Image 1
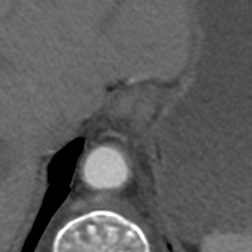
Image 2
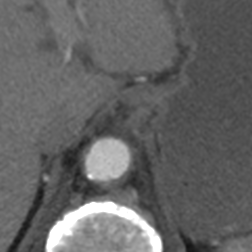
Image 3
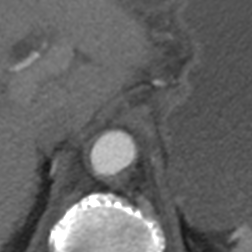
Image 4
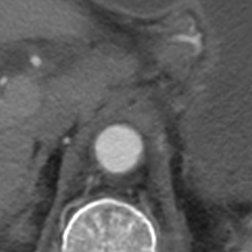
CT angiogram of the aorta, axial stack going downward.
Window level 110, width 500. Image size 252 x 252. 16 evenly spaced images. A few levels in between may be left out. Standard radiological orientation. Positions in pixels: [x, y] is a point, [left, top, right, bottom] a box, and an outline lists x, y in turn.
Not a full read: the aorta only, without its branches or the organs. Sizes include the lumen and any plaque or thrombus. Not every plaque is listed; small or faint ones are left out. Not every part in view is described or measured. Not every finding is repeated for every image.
Image 4. Abdominal aorta [91, 125, 143, 176]: no aneurysm, dissection or stenosis. Patent lumen: [118, 148]. Non-calcified wall material: [98, 161], along the right posterior wall.
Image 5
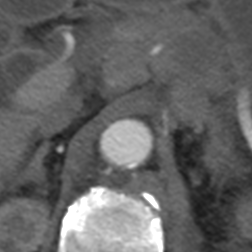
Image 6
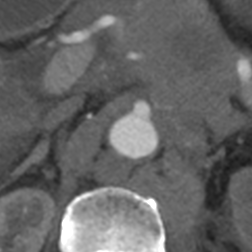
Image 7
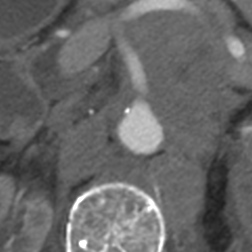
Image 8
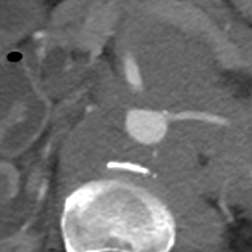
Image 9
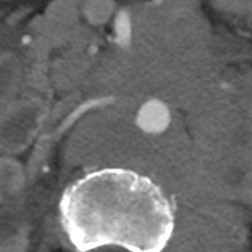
Image 7. Abdominal aorta [119, 108, 162, 151]: single lumen, without aneurysm or stenosis. Wall calcification: [127, 110], on the right anterior side.
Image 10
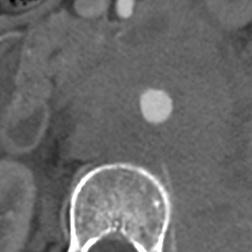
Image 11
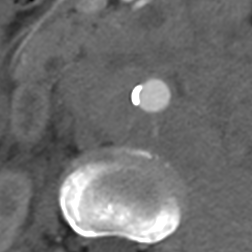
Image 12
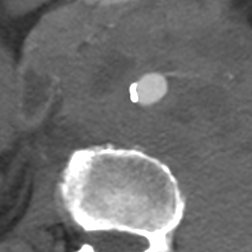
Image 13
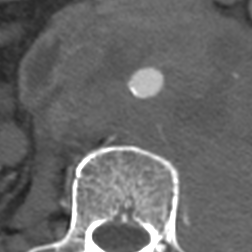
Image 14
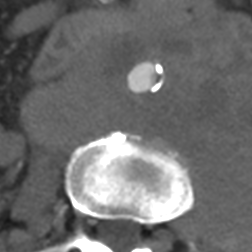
Image 10. Abdominal aorta [140, 89, 170, 122]: no aneurysm, dissection or stenosis.
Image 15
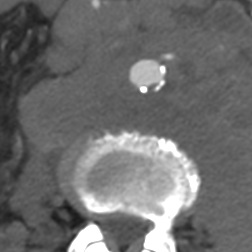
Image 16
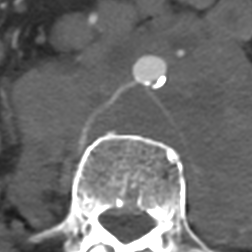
Image 15. Abdominal aorta [131, 60, 162, 88]: not aneurysmal, dissected or narrowed. Wall calcification: [143, 88], along the posterior wall.
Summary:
No aneurysm, dissection or stenosis on these images. Atherosclerosis, with calcified and non-calcified wall material.